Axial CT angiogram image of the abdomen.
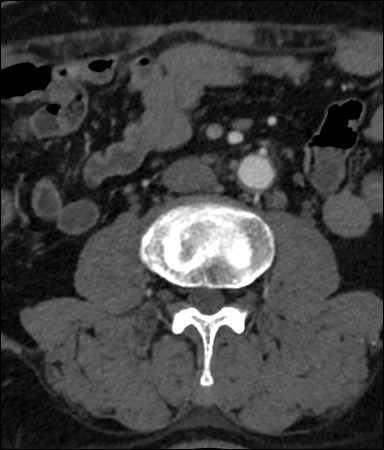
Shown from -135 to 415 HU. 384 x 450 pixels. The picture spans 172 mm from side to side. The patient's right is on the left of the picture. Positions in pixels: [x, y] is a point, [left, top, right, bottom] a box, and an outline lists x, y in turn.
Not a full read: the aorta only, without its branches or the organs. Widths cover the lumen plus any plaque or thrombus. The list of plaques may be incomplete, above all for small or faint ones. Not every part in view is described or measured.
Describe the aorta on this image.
Abdominal aorta outline [248, 156, 258, 156, 272, 168, 272, 179, 264, 188, 257, 191, 244, 189, 237, 180, 240, 164]: single lumen, without aneurysm or stenosis, about 16 mm across.